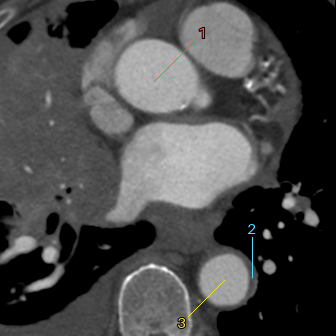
CT angiogram of the chest, axial slice.
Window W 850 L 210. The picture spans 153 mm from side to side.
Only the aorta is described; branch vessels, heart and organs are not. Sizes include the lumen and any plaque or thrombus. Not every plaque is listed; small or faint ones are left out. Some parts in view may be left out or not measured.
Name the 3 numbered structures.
1. Patent lumen of the ascending aorta.
2. Non-calcified wall material in the descending thoracic aorta.
3. Patent lumen of the descending thoracic aorta.
No aneurysm, dissection or stenosis here. Atherosclerosis, with non-calcified plaque or thrombus.